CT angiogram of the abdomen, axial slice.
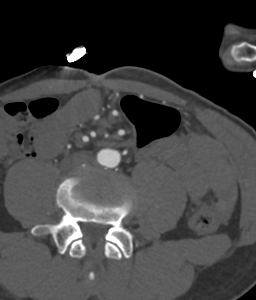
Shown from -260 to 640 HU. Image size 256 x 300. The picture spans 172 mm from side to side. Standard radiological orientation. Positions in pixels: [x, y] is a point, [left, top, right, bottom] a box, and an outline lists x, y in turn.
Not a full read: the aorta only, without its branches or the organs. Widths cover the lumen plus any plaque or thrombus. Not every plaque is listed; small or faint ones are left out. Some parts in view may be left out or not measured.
Findings:
Abdominal aorta [97, 149, 119, 167]: unremarkable, about 12 mm wide, cut at a slant.
IMPRESSION
Normal aorta here.